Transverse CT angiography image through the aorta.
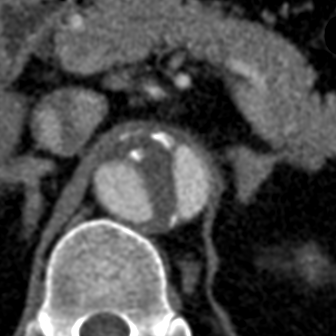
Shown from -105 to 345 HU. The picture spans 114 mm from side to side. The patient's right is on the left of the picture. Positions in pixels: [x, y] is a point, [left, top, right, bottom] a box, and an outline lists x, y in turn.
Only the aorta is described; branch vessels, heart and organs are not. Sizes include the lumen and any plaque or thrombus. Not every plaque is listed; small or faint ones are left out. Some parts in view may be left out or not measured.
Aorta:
Aorta [97, 127, 207, 229]: aneurysm with dissection, about 35 mm across. True lumen: outline [181, 145, 185, 145, 207, 171, 205, 201, 190, 216, 180, 215, 174, 175, 175, 153], on the left side, near 210 HU. False lumen: outline [119, 164, 127, 173, 134, 171, 134, 178, 140, 180, 140, 188, 150, 206, 149, 218, 138, 221, 126, 218, 101, 199, 103, 193, 97, 183, 99, 169, 103, 166, 114, 169], on the right posterior side, near 200 HU. Non-calcified wall material: outline [143, 137, 157, 139, 175, 157, 173, 175, 178, 204, 167, 217, 169, 226, 163, 229, 137, 226, 137, 222, 151, 217, 151, 206, 141, 187, 142, 181, 133, 168, 127, 169, 121, 162, 111, 165, 121, 149, 126, 150, 125, 157, 141, 159, 143, 152, 133, 141].
Conclusion:
Aneurysm with dissection of the aorta.